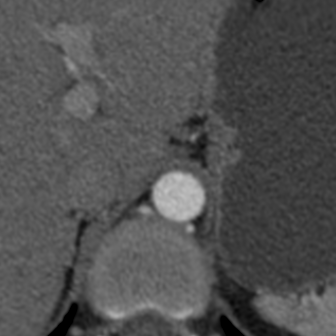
Transverse CT angiography image through the aorta.
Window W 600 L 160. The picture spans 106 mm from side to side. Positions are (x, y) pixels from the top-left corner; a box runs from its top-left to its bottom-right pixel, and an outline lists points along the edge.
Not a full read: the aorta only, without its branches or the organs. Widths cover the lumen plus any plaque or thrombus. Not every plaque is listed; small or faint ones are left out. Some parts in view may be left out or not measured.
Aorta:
Aorta (154, 173)-(202, 219): unremarkable, diameter about 15 mm.
Summary:
Normal aorta here.